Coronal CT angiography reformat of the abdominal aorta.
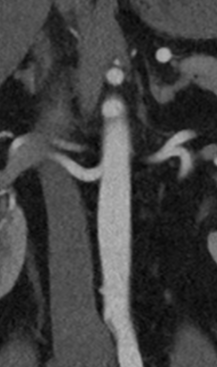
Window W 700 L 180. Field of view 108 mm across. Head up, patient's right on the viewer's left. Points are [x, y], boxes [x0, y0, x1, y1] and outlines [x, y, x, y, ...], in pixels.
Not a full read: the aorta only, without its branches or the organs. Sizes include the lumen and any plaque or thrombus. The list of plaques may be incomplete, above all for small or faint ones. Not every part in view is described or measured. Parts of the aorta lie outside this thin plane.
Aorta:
Abdominal aorta [95, 122, 130, 328]: normal, greatest width here about 14 mm.
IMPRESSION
Normal aorta here.